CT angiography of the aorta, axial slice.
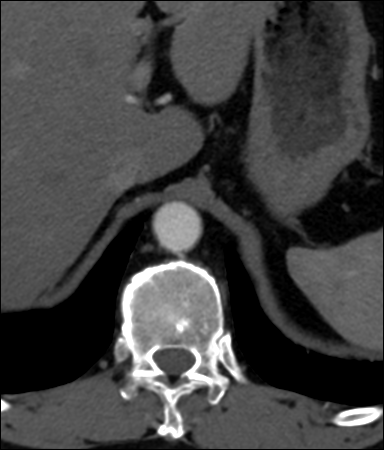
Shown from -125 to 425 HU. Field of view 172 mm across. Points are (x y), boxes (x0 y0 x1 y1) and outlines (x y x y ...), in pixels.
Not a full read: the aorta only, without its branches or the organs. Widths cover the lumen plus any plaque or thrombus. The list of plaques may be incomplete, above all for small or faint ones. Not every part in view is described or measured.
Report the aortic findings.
Aorta outline (171 203 184 203 198 217 197 237 187 249 167 248 156 233 156 213 165 204): not aneurysmal, dissected or narrowed, diameter about 21 mm. Patent lumen: near 230 HU.